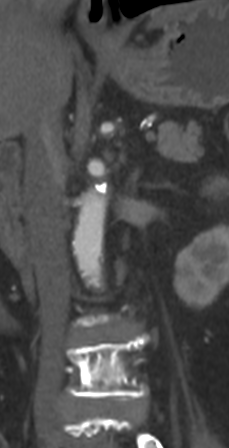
Coronal CT angiography reformat of the abdominal aorta.
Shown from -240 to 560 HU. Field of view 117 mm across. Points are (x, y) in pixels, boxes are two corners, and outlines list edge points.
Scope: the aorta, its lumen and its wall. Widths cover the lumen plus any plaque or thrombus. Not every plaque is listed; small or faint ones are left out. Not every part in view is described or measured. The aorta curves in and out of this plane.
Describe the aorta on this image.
Abdominal aorta (73, 183)-(106, 287): no aneurysm, dissection or stenosis, only partly in this plane. Calcified plaque: (101, 188).